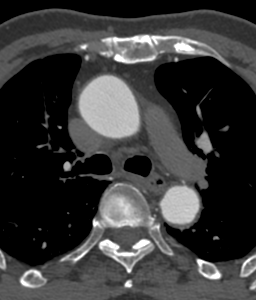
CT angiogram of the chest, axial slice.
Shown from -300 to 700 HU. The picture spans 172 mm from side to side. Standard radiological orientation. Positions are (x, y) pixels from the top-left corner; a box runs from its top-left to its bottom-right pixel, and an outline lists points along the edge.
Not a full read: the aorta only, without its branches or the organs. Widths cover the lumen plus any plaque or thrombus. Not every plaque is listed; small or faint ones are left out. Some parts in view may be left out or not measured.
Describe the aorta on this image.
Ascending aorta (80, 77)-(138, 136): borderline calibre; not dissected or narrowed, about 36 mm wide, cut at a slant. Patent lumen: near 430 HU.
Descending aorta (162, 187)-(197, 222): not aneurysmal, dissected or narrowed, about 24 mm across. Patent lumen: about 460 HU.